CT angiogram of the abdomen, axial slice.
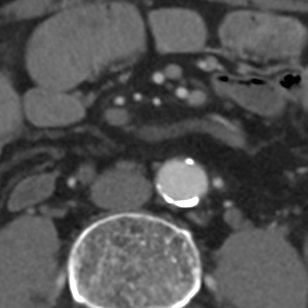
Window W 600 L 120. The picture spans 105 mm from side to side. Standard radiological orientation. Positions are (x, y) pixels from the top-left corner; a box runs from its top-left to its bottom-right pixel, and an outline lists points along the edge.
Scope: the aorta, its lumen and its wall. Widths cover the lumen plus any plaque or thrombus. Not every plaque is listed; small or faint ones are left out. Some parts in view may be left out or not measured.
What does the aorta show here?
Abdominal aorta: (155, 156)-(205, 206)
- finding: not aneurysmal, dissected or narrowed
- size: measuring 18 by 17 mm
- contrast-filled lumen: outline (174, 161) (195, 164) (205, 174) (205, 191) (191, 198) (175, 198) (169, 194) (157, 178) (161, 168), about 230 HU
- calcified plaque: (189, 161), on the anterior side; (190, 203), on the posterior side